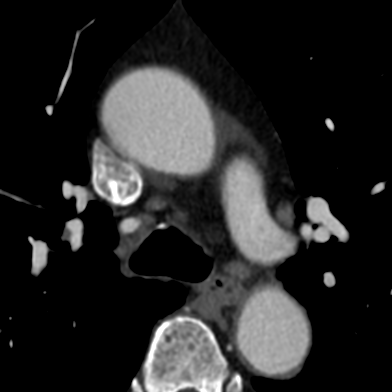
CT angiogram of the chest, axial slice.
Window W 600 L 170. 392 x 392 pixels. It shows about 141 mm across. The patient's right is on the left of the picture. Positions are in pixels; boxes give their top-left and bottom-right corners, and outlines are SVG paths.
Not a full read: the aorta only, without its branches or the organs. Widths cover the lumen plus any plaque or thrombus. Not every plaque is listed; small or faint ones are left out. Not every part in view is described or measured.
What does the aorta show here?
Ascending aorta x1=106 y1=71 x2=213 y2=172: single lumen, without aneurysm or stenosis, short axis about 32 mm (oblique cut).
Descending thoracic aorta x1=240 y1=292 x2=306 y2=373: not aneurysmal, dissected or narrowed, 29 x 24 mm.